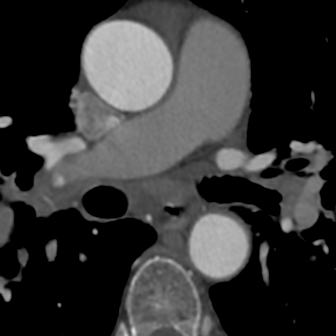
Axial CT angiography image of the chest.
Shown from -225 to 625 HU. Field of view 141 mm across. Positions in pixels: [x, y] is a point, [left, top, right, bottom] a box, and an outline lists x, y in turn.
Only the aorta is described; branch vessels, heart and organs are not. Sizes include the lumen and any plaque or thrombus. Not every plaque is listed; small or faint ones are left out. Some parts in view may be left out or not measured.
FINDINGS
Ascending aorta [82, 19, 172, 111]: borderline in width, below aneurysm size; no dissection or stenosis, diameter about 39 mm. Patent lumen: near 380 HU.
Descending aorta [189, 213, 247, 278]: not aneurysmal, dissected or narrowed, about 26 mm across.
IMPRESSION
Borderline calibre of the ascending aorta.